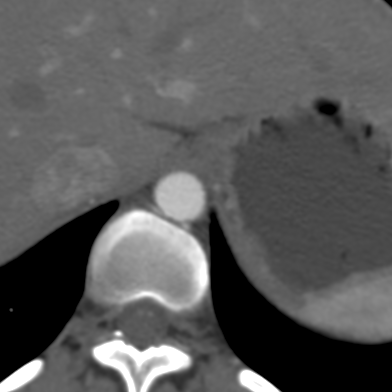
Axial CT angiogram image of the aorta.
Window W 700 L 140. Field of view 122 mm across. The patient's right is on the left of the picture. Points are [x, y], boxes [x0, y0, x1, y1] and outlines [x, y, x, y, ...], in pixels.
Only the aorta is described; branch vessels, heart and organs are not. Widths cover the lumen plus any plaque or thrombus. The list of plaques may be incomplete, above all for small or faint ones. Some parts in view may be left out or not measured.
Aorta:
Aorta [158, 176, 202, 218]: unremarkable, about 14 mm across.
Impression:
Normal aorta here.